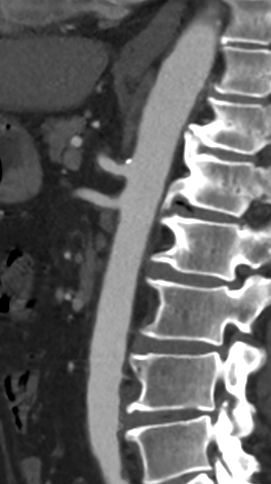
Sagittal CT angiography reformat of the abdominal aorta.
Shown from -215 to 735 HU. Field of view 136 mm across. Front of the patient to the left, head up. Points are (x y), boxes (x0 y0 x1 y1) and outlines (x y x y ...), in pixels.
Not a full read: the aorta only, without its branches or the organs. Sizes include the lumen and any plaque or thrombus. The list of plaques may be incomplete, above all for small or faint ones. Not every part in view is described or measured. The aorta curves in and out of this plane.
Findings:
Aorta from the descending thoracic part to the abdominal part outline (197 22 216 30 213 59 179 131 135 278 122 361 126 367 118 388 119 457 96 457 84 423 88 422 89 357 97 306 120 222 115 202 127 185 121 174 123 162 134 155 143 110 163 62): not aneurysmal, dissected or narrowed, up to about 22 mm wide on this picture. Wall calcification: (128 161).
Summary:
No aneurysm, dissection or stenosis here. Atherosclerosis, with aortic wall calcification.